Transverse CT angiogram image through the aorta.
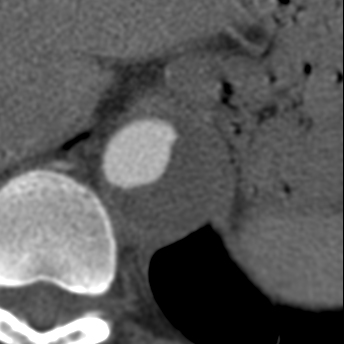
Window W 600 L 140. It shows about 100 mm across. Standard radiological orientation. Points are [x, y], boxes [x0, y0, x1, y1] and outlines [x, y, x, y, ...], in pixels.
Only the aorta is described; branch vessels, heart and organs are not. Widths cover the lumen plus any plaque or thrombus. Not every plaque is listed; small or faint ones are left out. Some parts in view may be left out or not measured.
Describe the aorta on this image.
Aorta outline [136, 122, 186, 124, 200, 131, 217, 150, 224, 166, 224, 194, 210, 220, 187, 236, 151, 238, 140, 234, 112, 206, 107, 194, 105, 155, 110, 143]: dissected segment, about 35 mm across. True lumen: [124, 158], on the right anterior side, near 250 HU. Non-calcified plaque or thrombus: [183, 195], along the left posterior wall.